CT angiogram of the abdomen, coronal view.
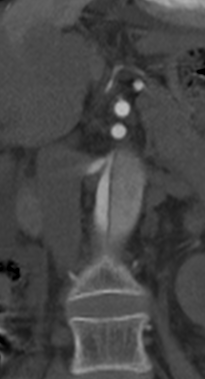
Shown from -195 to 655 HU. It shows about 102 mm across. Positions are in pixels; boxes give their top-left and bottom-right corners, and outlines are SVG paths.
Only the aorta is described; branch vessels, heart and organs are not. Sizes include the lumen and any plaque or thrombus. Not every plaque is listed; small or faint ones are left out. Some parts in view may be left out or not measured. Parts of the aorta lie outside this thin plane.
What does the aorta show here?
Abdominal aorta x1=94 y1=151 x2=144 y2=237: dissection, with two lumens, greatest width here about 22 mm. True lumen: outline M100 158H109L112 161L109 173L106 232L99 231L95 224L94 214L98 182L104 171V168L99 165Z, near 310 HU. False lumen: outline M117 160H123L125 163L132 160V164L142 173L143 183L139 211L130 229L121 237H111L109 232L110 211L115 192L113 180L122 167L121 164H115Z, about 170 HU. Non-calcified plaque or thrombus: (x=123, y=154), about 110 HU.